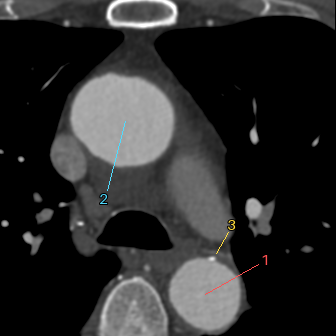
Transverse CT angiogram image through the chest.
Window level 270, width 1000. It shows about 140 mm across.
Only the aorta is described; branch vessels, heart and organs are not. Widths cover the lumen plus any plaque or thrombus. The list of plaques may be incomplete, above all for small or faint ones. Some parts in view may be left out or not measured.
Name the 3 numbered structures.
1. Contrast-filled lumen of the descending aorta.
2. Contrast-filled lumen of the ascending aorta.
3. Wall calcification in the descending aorta.
Mild dilatation of the ascending aorta. Calcified plaque.